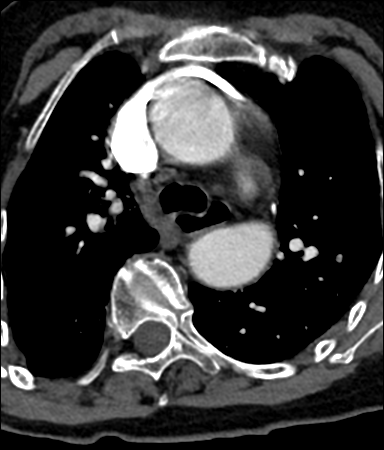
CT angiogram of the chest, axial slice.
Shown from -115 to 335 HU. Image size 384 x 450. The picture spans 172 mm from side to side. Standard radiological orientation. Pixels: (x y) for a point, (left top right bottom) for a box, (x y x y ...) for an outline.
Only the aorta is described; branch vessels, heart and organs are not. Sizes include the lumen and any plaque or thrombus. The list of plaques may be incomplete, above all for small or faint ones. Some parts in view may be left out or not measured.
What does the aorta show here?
Ascending aorta: (149 81 233 162)
- finding: borderline calibre; not dissected or narrowed
- size: diameter about 37 mm
Descending aorta: (189 224 272 285)
- finding: no aneurysm, dissection or stenosis
- size: short axis about 27 mm (oblique cut)